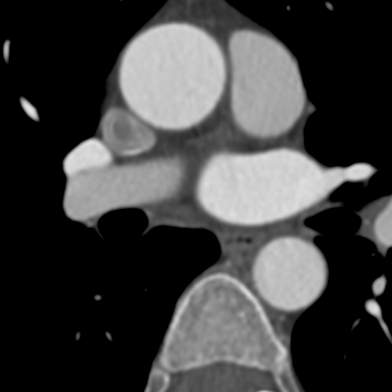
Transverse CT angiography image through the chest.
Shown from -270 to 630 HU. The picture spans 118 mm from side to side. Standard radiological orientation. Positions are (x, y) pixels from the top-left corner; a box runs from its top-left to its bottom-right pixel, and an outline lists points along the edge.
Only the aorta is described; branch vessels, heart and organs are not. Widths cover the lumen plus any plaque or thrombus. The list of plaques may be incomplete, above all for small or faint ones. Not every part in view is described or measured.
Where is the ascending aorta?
Outline (163, 24) (189, 24) (201, 29) (219, 47) (223, 58) (219, 99) (199, 121) (183, 128) (164, 128) (142, 119) (128, 105) (119, 83) (119, 70) (131, 42).
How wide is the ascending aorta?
Diameter about 32 mm.
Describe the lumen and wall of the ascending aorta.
Lumen: near 430 HU.
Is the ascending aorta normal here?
Not aneurysmal, dissected or narrowed.
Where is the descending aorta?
Outline (281, 236) (294, 236) (310, 243) (324, 262) (324, 286) (299, 309) (274, 307) (253, 284) (253, 264) (258, 252).
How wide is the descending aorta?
About 22 mm across.
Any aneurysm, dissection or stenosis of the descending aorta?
Not aneurysmal, dissected or narrowed.
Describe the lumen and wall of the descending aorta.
Lumen: near 400 HU.